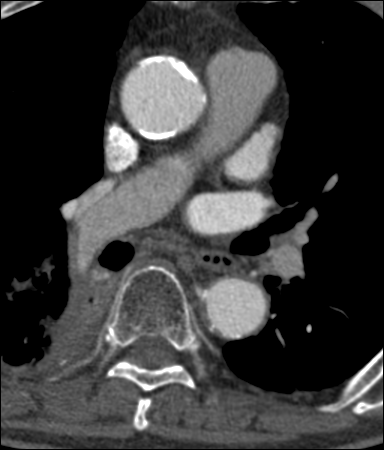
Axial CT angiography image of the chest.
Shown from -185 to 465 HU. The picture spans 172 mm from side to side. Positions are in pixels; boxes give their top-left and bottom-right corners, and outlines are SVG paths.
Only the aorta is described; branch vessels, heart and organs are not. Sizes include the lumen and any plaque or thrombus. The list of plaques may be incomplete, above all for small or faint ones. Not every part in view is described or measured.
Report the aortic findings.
Ascending aorta x1=123 y1=57 x2=204 y2=141: borderline calibre; not dissected or narrowed, about 37 mm across. Lumen: outline M159 63L189 87L195 84L201 87L202 95L197 94L195 98L197 116L180 130L174 128L158 131L133 126L123 108V87L129 74L147 65L156 71Z. Calcified plaque: (x=160, y=136), along the posterior wall; (x=188, y=74), on the left anterior side.
Descending aorta x1=201 y1=272 x2=264 y2=338: no aneurysm, dissection or stenosis, about 29 mm across. Lumen: outline M225 279L248 282L260 290L264 300L263 315L248 332L221 331L209 317L207 299L210 290Z, near 270 HU. Non-calcified plaque or thrombus: outline M226 272L245 273L253 278L254 282L225 278L207 287L213 278Z, along the anterior wall.